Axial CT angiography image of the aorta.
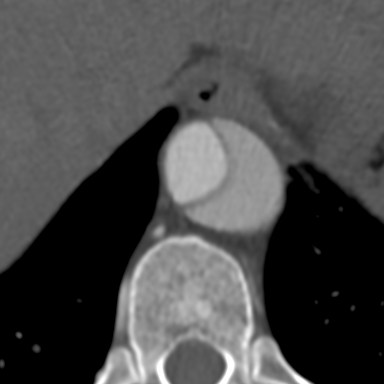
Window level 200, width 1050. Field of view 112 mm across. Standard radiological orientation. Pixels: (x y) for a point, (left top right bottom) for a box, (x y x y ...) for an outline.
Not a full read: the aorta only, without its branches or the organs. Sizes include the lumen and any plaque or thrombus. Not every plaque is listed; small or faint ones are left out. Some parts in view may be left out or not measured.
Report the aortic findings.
Aorta (166 123 280 228): dissected, with a true and a false lumen, about 29 mm wide, cut at a slant. True lumen: outline (192 123 206 123 213 128 229 155 229 168 215 191 204 198 178 202 168 188 166 151 173 137), along the right anterior wall. False lumen: outline (243 130 266 148 278 167 278 209 252 228 217 228 201 223 196 211 208 208 233 176 230 149), on the left posterior side, about 290 HU.